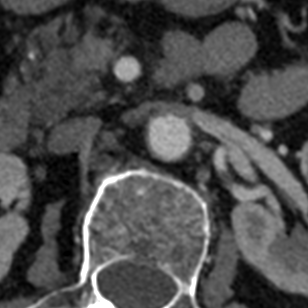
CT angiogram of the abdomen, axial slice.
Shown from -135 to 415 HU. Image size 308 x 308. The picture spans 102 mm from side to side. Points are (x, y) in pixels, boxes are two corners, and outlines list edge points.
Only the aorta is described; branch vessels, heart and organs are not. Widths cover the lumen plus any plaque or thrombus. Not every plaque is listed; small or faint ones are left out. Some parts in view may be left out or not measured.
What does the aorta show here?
[{"segment": "abdominal aorta", "location": "(150, 113)-(189, 158)", "finding": "not aneurysmal, dissected or narrowed", "size": "measuring 15 by 13 mm", "patent lumen": "near 230 HU"}]